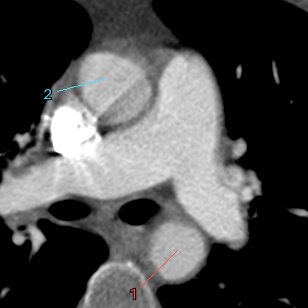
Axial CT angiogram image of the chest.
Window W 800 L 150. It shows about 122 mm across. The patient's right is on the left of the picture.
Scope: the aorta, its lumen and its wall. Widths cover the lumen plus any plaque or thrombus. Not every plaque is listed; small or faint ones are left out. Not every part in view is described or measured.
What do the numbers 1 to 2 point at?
1. Patent lumen of the descending aorta.
2. Patent lumen of the ascending aorta.
No aneurysm, dissection or stenosis here.